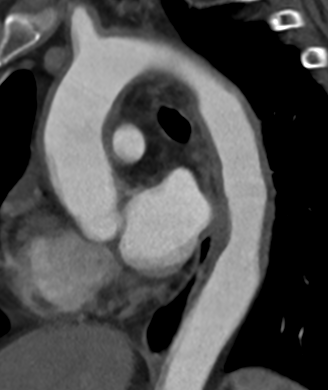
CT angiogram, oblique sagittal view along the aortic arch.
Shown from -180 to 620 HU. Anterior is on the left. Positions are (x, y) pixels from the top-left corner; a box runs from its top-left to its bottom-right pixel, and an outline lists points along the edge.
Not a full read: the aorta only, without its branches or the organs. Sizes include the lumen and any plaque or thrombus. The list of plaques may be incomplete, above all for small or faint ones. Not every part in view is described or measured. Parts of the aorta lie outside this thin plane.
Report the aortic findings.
Aorta from the ascending part to the diaphragm (41, 23)-(276, 389): not aneurysmal, dissected or narrowed. Patent lumen: outline (89, 25) (98, 39) (112, 37) (141, 41) (171, 52) (170, 64) (149, 63) (131, 76) (105, 111) (98, 138) (114, 194) (112, 209) (104, 214) (75, 214) (70, 210) (58, 178) (56, 161) (46, 149) (45, 140) (56, 93) (80, 52) (78, 32); outline (180, 59) (200, 69) (236, 99) (257, 154) (264, 195) (251, 263) (255, 282) (207, 368) (200, 389) (166, 389) (166, 378) (216, 264) (231, 242) (233, 211) (224, 183) (222, 159) (202, 114) (199, 92) (179, 71). Non-calcified plaque or thrombus: (180, 49); (216, 159); (266, 175).